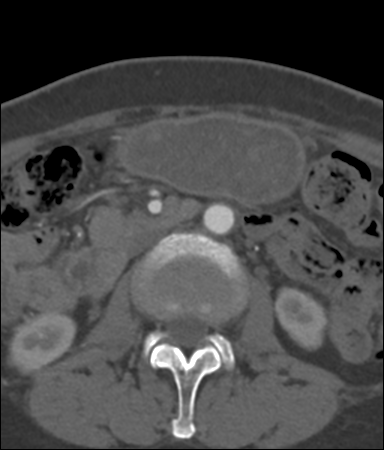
Axial CT angiography image of the abdomen.
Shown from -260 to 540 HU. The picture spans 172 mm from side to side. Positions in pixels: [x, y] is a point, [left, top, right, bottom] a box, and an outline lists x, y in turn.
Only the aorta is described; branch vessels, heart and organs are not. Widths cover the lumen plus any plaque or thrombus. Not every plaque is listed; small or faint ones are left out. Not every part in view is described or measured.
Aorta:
Abdominal aorta outline [212, 207, 225, 207, 231, 213, 231, 223, 224, 231, 212, 230, 206, 224, 206, 213]: not aneurysmal, dissected or narrowed, about 12 mm across. Lumen: near 310 HU.
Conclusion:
No aneurysm, dissection or stenosis here.